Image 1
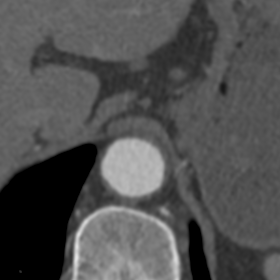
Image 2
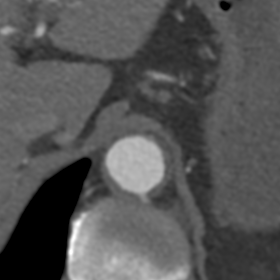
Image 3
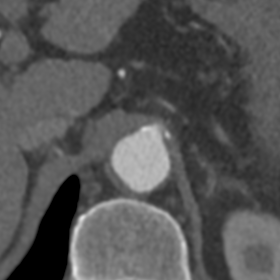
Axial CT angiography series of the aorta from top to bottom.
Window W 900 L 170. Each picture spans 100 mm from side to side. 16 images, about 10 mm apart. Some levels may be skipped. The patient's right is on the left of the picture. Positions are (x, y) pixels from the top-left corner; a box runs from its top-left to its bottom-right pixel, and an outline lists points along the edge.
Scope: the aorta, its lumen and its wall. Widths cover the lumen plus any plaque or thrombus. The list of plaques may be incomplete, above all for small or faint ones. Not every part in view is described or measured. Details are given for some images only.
Image 3. Aorta outline (144, 122) (154, 122) (160, 129) (169, 170) (152, 189) (135, 191) (116, 172) (112, 154) (116, 145) (135, 133): no aneurysm, dissection or stenosis, 24 x 20 mm.
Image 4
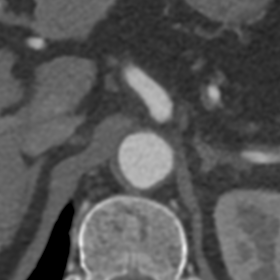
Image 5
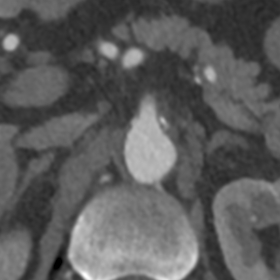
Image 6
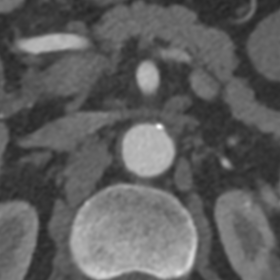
Image 6. Aorta outline (152, 122) (163, 126) (173, 143) (173, 156) (161, 172) (141, 176) (125, 164) (123, 139) (138, 124): single lumen, without aneurysm or stenosis, diameter about 19 mm. Calcified plaque: (159, 126), on the left anterior side.
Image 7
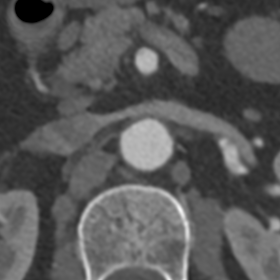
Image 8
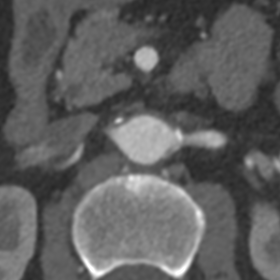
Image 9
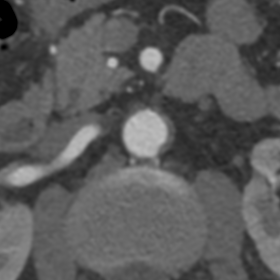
Image 8. Abdominal aorta outline (136, 117) (154, 117) (167, 124) (175, 132) (175, 147) (155, 161) (133, 161) (112, 138) (112, 130) (118, 120): single lumen, without aneurysm or stenosis, about 16 mm wide, cut at a slant.
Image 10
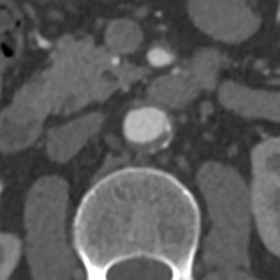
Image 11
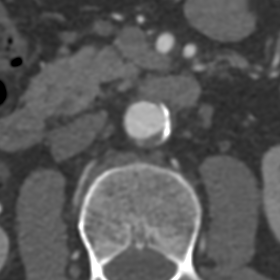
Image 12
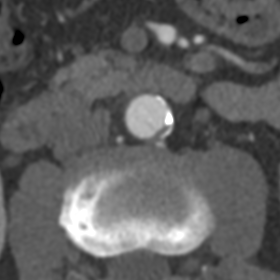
Image 11. Abdominal aorta outline (144, 96) (158, 98) (169, 106) (171, 134) (159, 146) (141, 146) (125, 125) (129, 107): no aneurysm, dissection or stenosis, about 18 mm across. Contrast-filled lumen: (143, 119). Non-calcified wall material: (150, 99), on the anterior side; (151, 141), on the posterior side. Calcified plaque: (166, 131), along the left wall.
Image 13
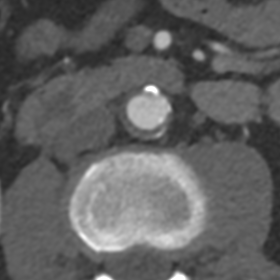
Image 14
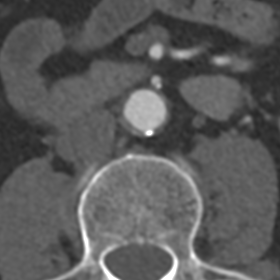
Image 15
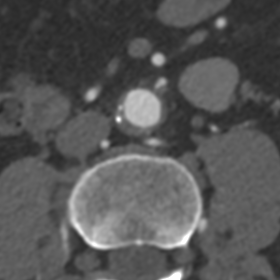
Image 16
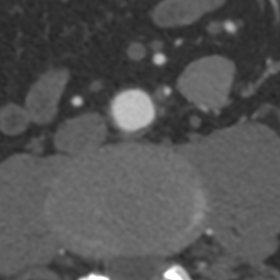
Image 15. Abdominal aorta outline (130, 88) (153, 90) (165, 102) (165, 117) (143, 134) (127, 134) (116, 123) (117, 101): no aneurysm, dissection or stenosis, about 18 mm across. Contrast-filled lumen: (142, 108). Non-calcified wall material: (129, 128), on the posterior side.
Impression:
No aneurysm, dissection or stenosis on these images. Atherosclerosis, with calcified plaque and non-calcified plaque or thrombus.